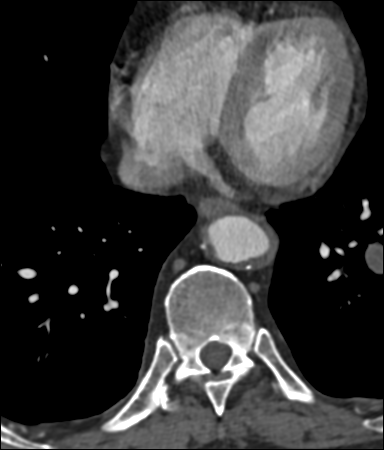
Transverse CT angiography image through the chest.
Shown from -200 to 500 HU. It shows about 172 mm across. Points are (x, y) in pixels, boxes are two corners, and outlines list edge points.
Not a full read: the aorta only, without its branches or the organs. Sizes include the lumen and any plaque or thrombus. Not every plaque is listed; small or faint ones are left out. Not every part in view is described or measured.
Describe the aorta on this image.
Descending aorta outline (223, 206) (243, 207) (262, 215) (272, 225) (275, 248) (261, 266) (254, 269) (239, 269) (216, 260) (203, 247) (204, 222) (216, 209): not aneurysmal, dissected or narrowed, short axis about 27 mm (oblique cut). Patent lumen: (236, 239). Non-calcified plaque or thrombus: (258, 220), nearly circumferential.